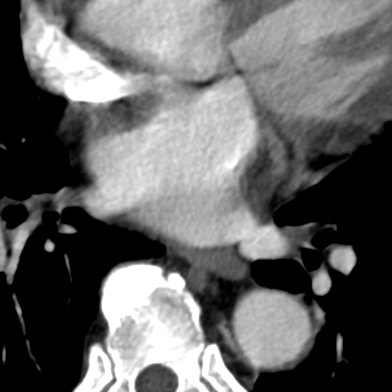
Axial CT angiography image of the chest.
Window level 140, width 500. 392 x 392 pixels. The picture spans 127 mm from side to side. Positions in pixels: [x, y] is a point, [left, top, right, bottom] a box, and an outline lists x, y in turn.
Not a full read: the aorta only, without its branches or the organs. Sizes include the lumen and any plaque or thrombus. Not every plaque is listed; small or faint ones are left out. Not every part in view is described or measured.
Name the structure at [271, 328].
Patent lumen of the descending aorta.
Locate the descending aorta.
[235, 291, 315, 369].
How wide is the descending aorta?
Measuring 27 by 25 mm.
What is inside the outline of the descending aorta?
Patent lumen: about 240 HU.
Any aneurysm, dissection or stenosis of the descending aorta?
Not aneurysmal, dissected or narrowed.